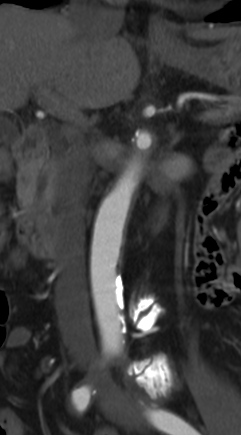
CT angiogram of the abdomen, coronal view.
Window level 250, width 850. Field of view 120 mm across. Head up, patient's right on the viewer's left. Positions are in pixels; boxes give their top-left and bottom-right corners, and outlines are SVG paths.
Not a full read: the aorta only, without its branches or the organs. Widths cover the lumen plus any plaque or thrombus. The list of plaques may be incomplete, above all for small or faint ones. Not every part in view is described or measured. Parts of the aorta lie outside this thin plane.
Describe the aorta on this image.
Abdominal aorta outline M136 131H153L149 135L153 148L121 259L127 362L125 370L111 366L105 380H94L90 371L99 362V343L88 279L91 229L103 197L131 158Z: not aneurysmal, dissected or narrowed, only partly in this plane. Patent lumen: outline M131 165L137 167V178L122 227V246L114 265L117 276L112 283L122 340L118 352L110 354L104 349L92 295L91 261L94 257L91 247L100 206Z, about 390 HU. Non-calcified plaque or thrombus: outline M95 319L98 321L97 327L101 331L103 349L106 353L113 355L119 352L122 345H126L125 369L118 370L113 364L106 371L104 380H94L90 376V371L95 369L99 362Z. Calcified plaque: (x=119, y=292).